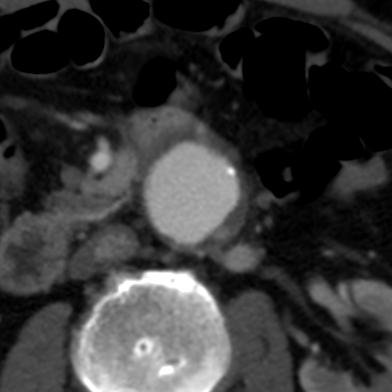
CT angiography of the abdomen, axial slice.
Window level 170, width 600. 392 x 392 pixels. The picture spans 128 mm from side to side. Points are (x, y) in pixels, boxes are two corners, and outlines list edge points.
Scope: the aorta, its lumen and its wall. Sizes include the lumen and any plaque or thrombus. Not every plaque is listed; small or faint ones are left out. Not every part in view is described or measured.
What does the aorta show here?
[{"segment": "abdominal aorta", "location": "(139, 128)-(251, 250)", "finding": "aneurysmal dilatation", "size": "42 x 36 mm", "lumen": "outline (182, 143) (204, 147) (232, 165) (239, 189) (239, 196) (222, 221) (195, 242) (177, 242) (173, 236) (162, 232) (153, 223) (145, 196) (149, 187) (147, 178) (156, 163), near 250 HU", "non-calcified plaque or thrombus": "outline (177, 128) (201, 128) (211, 132) (228, 145) (236, 163) (229, 164) (222, 156) (215, 156) (199, 144) (182, 142) (155, 163) (146, 178) (147, 188) (141, 192) (139, 166) (145, 152) (156, 139), along the anterior wall; outline (238, 168) (245, 172) (251, 186) (251, 211) (245, 225) (234, 238) (220, 246) (193, 250) (190, 244) (219, 225) (240, 196) (235, 176), along the left posterior wall"}]